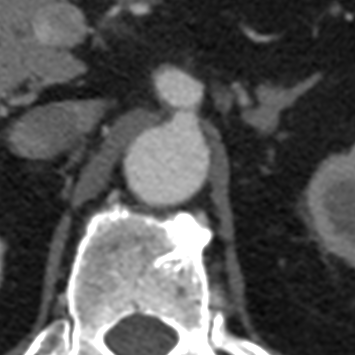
CT angiogram of the abdomen, axial slice.
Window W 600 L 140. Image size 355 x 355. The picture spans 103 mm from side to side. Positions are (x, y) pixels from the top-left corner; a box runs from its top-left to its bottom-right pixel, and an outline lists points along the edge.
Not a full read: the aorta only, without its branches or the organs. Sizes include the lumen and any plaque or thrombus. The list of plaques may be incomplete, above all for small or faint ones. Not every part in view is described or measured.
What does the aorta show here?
Abdominal aorta (125, 111)-(207, 204): no aneurysm, dissection or stenosis, about 25 mm across.